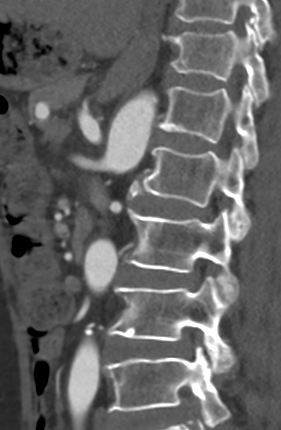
Sagittal CT angiography reformat of the abdominal aorta.
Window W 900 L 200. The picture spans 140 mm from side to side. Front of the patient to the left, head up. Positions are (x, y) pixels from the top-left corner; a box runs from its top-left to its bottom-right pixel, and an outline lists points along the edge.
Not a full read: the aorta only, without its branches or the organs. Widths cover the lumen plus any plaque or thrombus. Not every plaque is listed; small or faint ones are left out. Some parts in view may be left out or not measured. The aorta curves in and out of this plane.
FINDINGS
Aorta (101, 95)-(156, 172): single lumen, without aneurysm or stenosis, up to about 20 mm wide on this picture.
Abdominal aorta (84, 240)-(116, 290): no aneurysm, dissection or stenosis, up to about 16 mm wide on this picture.
Abdominal aorta (68, 343)-(99, 410): single lumen, without aneurysm or stenosis, greatest width here about 14 mm.
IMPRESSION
No aneurysm, dissection or stenosis here.